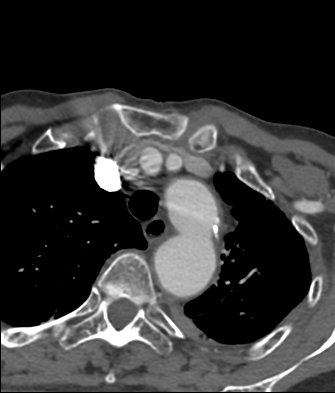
CT angiogram of the upper chest, axial slice.
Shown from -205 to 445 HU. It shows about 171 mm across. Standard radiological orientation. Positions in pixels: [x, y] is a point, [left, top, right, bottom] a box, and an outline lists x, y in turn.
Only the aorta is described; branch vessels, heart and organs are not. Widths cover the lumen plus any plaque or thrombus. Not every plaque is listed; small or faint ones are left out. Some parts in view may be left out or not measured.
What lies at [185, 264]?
Patent lumen of the aortic arch.
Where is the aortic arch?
[151, 179, 222, 296].
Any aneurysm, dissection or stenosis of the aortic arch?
Not aneurysmal, dissected or narrowed.
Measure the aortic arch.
Cut lengthwise, about 32 mm wide.
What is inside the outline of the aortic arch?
Patent lumen: near 250 HU. Non-calcified wall material: [219, 210]; [220, 224]. Wall calcification: [215, 228]; [216, 219].